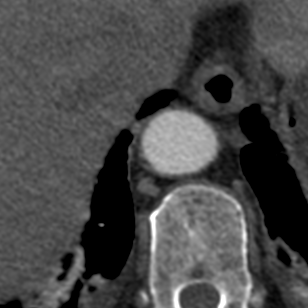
Transverse CT angiogram image through the chest.
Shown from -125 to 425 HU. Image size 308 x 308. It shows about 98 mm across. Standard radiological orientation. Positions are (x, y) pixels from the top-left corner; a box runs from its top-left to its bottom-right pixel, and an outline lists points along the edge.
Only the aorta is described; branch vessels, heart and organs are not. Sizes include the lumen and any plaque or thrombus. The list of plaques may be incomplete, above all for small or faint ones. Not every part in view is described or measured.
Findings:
Descending aorta (140, 110)-(215, 177): no aneurysm, dissection or stenosis, 25 x 21 mm. Contrast-filled lumen: near 250 HU.
Summary:
No aneurysm, dissection or stenosis here.